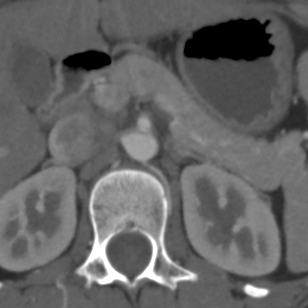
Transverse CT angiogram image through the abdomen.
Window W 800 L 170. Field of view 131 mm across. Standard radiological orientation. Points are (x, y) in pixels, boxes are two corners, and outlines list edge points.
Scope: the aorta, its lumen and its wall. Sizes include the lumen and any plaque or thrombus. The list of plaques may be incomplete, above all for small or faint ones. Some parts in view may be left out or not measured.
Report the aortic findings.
[{"segment": "abdominal aorta", "location": "outline (139, 131) (145, 131) (155, 141) (155, 151) (150, 157) (133, 157) (123, 144) (123, 138) (127, 134)", "finding": "no aneurysm, dissection or stenosis", "size": "measuring 14 by 12 mm"}]